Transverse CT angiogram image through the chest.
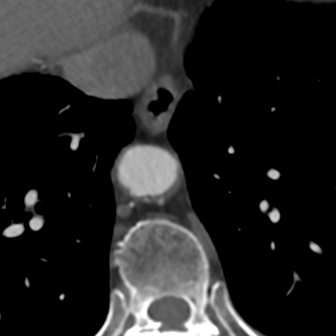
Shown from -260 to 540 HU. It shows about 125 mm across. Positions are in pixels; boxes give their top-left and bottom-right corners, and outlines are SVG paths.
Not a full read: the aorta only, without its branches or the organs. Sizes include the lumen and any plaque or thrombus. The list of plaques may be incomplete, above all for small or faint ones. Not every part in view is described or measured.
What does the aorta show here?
Descending aorta x1=119 y1=146 x2=176 y2=201: single lumen, without aneurysm or stenosis, 23 x 20 mm. Contrast-filled lumen: near 290 HU. Non-calcified wall material: outline M171 185L175 187L168 196L150 201V195H157Z, on the left posterior side.